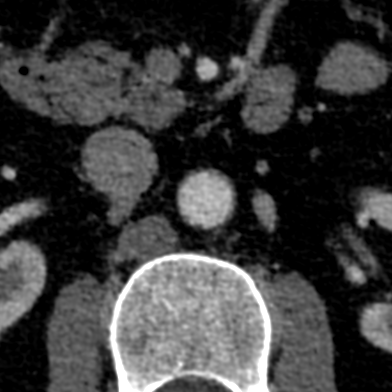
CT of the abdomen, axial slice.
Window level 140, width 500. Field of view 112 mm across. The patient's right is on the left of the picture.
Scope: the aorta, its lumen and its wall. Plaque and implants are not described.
Aortic parts shown: abdominal aorta.
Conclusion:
Arterial phase. Attenuation in the aorta is near 230 HU. Normal aorta.